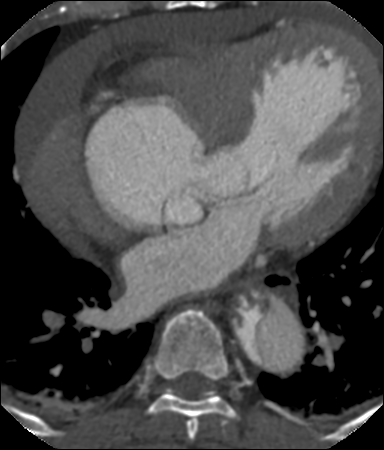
Transverse CT angiogram image through the chest.
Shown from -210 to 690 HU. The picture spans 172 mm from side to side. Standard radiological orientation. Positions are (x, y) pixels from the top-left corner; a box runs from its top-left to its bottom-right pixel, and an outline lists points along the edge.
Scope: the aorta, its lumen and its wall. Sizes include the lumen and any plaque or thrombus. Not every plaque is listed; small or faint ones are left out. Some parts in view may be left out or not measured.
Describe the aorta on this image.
Descending thoracic aorta (228, 282)-(302, 369): dissected, with a true and a false lumen, about 26 mm wide, cut at a slant. True lumen: (249, 324), on the right side, about 370 HU. False lumen: outline (272, 297) (279, 300) (293, 315) (302, 336) (299, 359) (286, 369) (270, 369) (264, 366) (255, 336) (255, 330) (259, 329) (258, 324) (263, 316) (275, 312), along the left posterior wall, near 250 HU. Non-calcified plaque or thrombus: outline (248, 282) (260, 284) (269, 291) (272, 310) (264, 314) (258, 303) (250, 306) (241, 294) (240, 305) (236, 311) (242, 320) (237, 322) (230, 314) (228, 302) (233, 291), along the right anterior wall.